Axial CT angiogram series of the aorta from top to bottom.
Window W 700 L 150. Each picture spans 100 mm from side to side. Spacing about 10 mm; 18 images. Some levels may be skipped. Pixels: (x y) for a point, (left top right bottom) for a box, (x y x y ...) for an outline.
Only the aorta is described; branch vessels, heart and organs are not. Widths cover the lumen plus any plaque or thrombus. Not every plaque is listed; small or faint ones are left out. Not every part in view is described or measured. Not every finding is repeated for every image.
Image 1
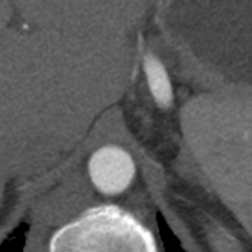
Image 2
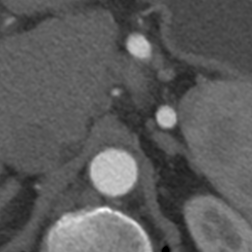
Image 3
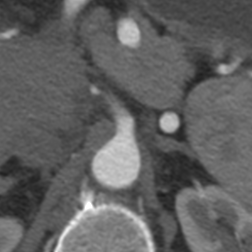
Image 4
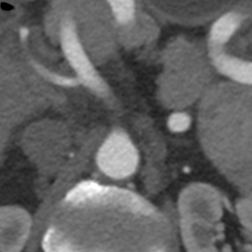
Image 2. Aorta (90 148 136 196): single lumen, without aneurysm or stenosis, measuring 19 by 19 mm.
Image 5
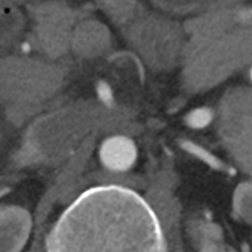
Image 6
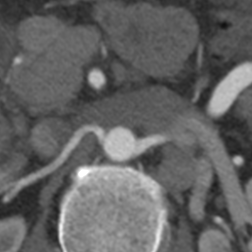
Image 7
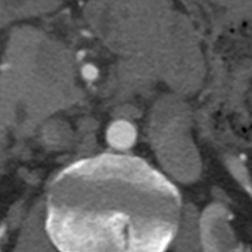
Image 7. Abdominal aorta (107 119 136 150): no aneurysm, dissection or stenosis, measuring 13 by 12 mm.
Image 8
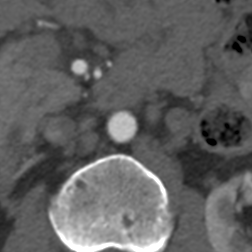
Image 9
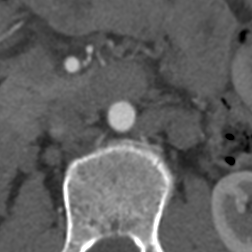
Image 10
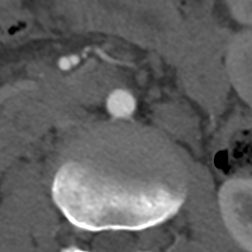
Image 9. Abdominal aorta (108 101 134 130): single lumen, without aneurysm or stenosis, about 12 mm across.
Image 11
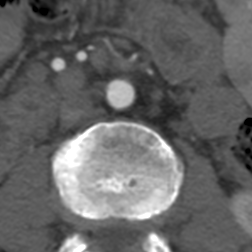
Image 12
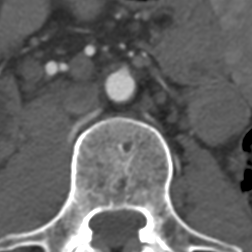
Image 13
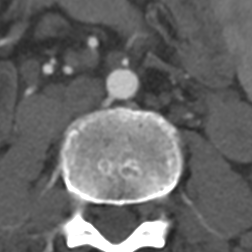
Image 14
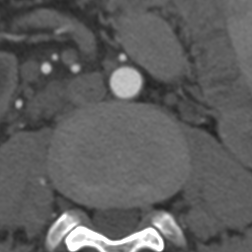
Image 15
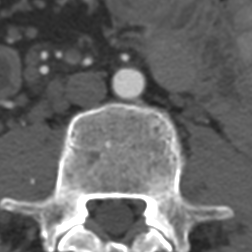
Image 14. Abdominal aorta (110 67 141 98): single lumen, without aneurysm or stenosis, diameter about 13 mm.
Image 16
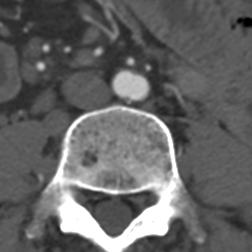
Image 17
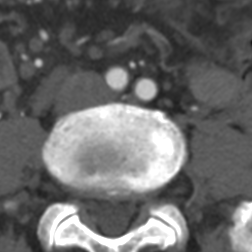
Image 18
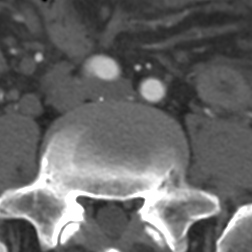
Image 17. Right iliac artery (107 69 128 90): single lumen, without aneurysm or stenosis, 9 x 9 mm. Left iliac artery (135 79 155 100): not aneurysmal, dissected or narrowed, diameter about 9 mm.
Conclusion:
No aneurysm, dissection or stenosis on these images.